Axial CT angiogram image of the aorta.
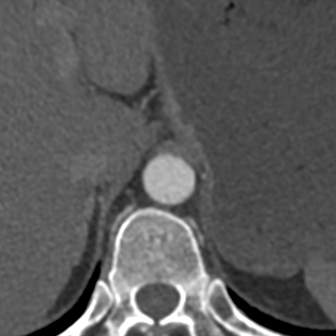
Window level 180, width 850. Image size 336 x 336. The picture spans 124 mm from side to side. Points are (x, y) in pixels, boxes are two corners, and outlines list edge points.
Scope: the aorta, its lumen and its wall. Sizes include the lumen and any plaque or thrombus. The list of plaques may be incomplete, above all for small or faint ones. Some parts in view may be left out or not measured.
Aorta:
Aorta (144, 154)-(194, 202): normal, 19 x 18 mm.
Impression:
Normal aorta here.